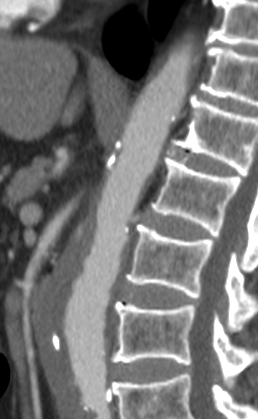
Sagittal CT angiogram reformat of the abdominal aorta.
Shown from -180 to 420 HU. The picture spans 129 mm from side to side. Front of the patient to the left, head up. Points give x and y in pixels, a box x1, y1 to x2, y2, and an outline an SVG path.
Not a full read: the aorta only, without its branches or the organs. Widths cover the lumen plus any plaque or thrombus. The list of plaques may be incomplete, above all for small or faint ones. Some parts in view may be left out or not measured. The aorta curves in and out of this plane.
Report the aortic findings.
Aorta from the diaphragm to the abdominal part outline M178 54L196 57L190 64L195 70L185 73L192 76L184 78L190 81L177 118L167 125L135 198L127 249L119 256L90 251L111 173L108 157L122 151L114 144L160 74L157 65Z: no aneurysm, dissection or stenosis, up to about 20 mm wide on this picture. Non-calcified wall material: (x=160, y=68); (x=191, y=69). Wall calcification: (x=111, y=160); (x=118, y=144); (x=126, y=229); (x=173, y=118).
Abdominal aorta outline M87 247L90 252L116 257L128 250L122 278L110 292L115 331L104 364L111 375L106 382L111 396H74L73 385L61 371L63 356L52 344V307L66 293L70 273L84 266Z: aneurysm, cut off-center by this plane. Contrast-filled lumen: outline M91 252L115 255L119 260L114 280L107 290L108 300L103 314L104 326L101 331L103 335L101 358L105 365L103 396L83 395L75 380L68 338L65 334L68 303L73 296L76 281L84 272V262Z. Non-calcified wall material: outline M78 267H82L83 272L74 283L64 319L74 381L82 393L74 396L77 388L61 370L60 338L52 331L51 323L54 303L66 293L63 290L71 281L70 273Z; outline M110 297L113 298L110 311L113 315L115 331L112 333L113 338L109 340V350L106 351L102 331L105 326V309Z; outline M122 250H127L128 254L124 261L123 271L120 273L121 279L109 292L119 268V257Z. Wall calcification: (x=56, y=342); (x=109, y=393).